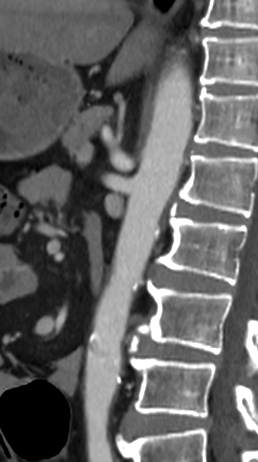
CT angiography of the abdomen, sagittal view.
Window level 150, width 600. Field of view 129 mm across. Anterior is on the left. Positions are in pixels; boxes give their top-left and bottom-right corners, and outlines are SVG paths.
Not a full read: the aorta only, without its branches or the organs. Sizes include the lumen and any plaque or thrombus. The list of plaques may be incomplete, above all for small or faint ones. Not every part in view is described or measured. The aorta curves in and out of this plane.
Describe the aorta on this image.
Aorta from the diaphragm to the abdominal part x1=80 y1=48 x2=192 y2=415: not aneurysmal, dissected or narrowed, only partly in this plane. Non-calcified plaque or thrombus: outline M110 268L114 271L108 281L109 284L104 289L103 284L106 282L104 274Z; (x=113, y=399); outline M175 48L179 49V55L189 59L184 64L191 67L192 75L189 78L185 76L180 67L173 69L165 78L160 73L168 67L164 64L168 57L167 52Z. Wall calcification: (x=92, y=337); (x=118, y=379); (x=134, y=287); (x=156, y=232).